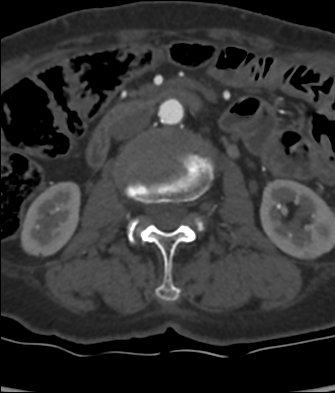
Transverse CT angiogram image through the abdomen.
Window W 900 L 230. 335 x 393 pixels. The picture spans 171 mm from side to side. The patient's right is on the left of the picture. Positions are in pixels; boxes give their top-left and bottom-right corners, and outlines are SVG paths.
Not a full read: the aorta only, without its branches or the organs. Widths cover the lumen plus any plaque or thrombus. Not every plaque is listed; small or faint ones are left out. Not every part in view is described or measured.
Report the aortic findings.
Abdominal aorta outline M169 98H174L182 106V117L176 123H162L159 118L160 105Z: single lumen, without aneurysm or stenosis, about 13 mm across. Lumen: near 460 HU.